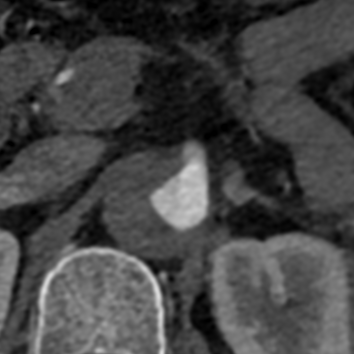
Transverse CT angiography image through the abdomen.
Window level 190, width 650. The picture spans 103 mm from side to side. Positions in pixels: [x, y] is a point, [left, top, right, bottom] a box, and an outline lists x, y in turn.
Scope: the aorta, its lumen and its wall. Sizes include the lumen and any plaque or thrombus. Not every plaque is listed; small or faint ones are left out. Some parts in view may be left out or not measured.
Findings:
Abdominal aorta outline [149, 158, 195, 163, 205, 173, 205, 226, 189, 249, 167, 259, 150, 259, 128, 249, 109, 219, 109, 198, 119, 177]: dissection, with two lumens, 31 x 29 mm. True lumen: outline [188, 163, 195, 163, 205, 173, 207, 205, 205, 214, 195, 224, 179, 229, 158, 212, 151, 196, 177, 177], along the left anterior wall, near 320 HU. False lumen: [139, 223], on the right posterior side, near 60 HU.
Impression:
Dissection of the abdominal aorta.